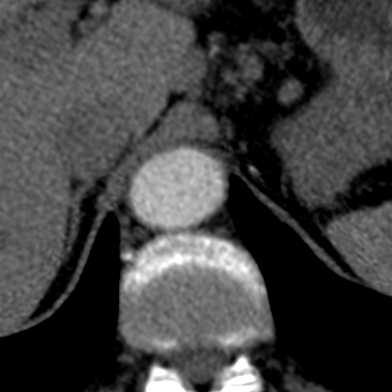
Transverse CT angiography image through the aorta.
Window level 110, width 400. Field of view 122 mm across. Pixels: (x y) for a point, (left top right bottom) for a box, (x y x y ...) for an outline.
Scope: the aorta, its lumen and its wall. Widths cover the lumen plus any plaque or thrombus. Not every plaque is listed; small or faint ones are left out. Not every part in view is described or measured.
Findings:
Aorta (131 149 221 228): no aneurysm, dissection or stenosis, about 26 mm across.
Impression:
No aneurysm, dissection or stenosis here.